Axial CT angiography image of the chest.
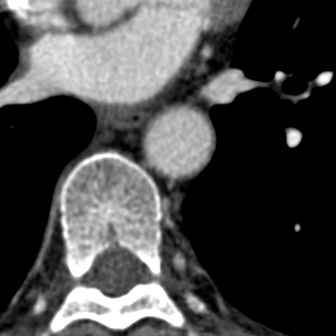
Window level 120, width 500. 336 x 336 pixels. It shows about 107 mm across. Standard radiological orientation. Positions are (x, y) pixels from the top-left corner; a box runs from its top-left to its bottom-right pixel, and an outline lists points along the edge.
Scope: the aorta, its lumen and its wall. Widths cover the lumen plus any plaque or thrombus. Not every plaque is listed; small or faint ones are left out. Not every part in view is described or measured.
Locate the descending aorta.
Outline (173, 109) (198, 113) (209, 128) (207, 156) (188, 173) (164, 173) (147, 154) (149, 131).
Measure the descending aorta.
Measuring 22 by 20 mm.
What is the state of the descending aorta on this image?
Normal.
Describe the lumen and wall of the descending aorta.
Patent lumen: about 220 HU.